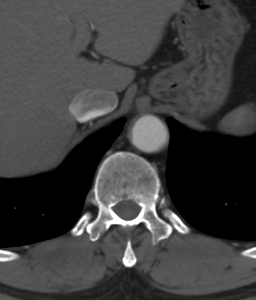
Axial CT angiogram image of the aorta.
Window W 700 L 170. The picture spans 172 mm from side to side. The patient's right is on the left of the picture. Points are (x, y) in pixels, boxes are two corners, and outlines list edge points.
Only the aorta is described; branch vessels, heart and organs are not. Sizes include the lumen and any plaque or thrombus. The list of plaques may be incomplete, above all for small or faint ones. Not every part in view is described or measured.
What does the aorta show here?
Aorta (128, 115)-(168, 153): not aneurysmal, dissected or narrowed, measuring 29 by 24 mm. Lumen: (149, 133), about 250 HU. Non-calcified plaque or thrombus: (132, 124), on the right anterior side.